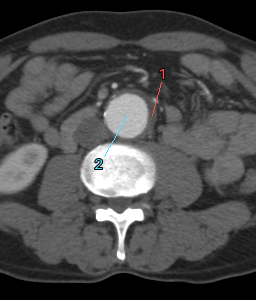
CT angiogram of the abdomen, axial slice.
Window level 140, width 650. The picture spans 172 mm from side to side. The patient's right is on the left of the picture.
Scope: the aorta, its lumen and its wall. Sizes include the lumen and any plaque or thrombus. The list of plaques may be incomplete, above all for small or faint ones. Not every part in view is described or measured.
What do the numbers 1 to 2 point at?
1. Non-calcified plaque or thrombus in the abdominal aorta.
2. Patent lumen of the abdominal aorta.
Aneurysm of the abdominal aorta. Calcified plaque and non-calcified plaque or thrombus.